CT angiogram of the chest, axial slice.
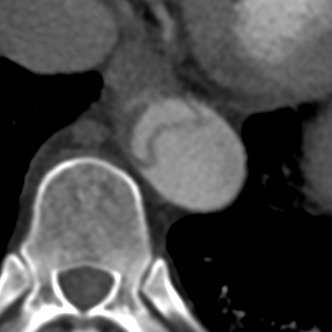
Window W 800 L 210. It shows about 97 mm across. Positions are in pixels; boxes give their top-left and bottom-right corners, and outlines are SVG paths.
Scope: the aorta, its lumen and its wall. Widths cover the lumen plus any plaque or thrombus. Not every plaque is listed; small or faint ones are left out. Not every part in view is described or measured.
Aorta:
Descending aorta x1=133 y1=99 x2=242 y2=208: dissection, with two lumens, short axis about 28 mm (oblique cut). True lumen: (x=167, y=114), along the right anterior wall. False lumen: (x=200, y=167), on the left posterior side, about 270 HU.
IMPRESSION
Dissection of the descending aorta.